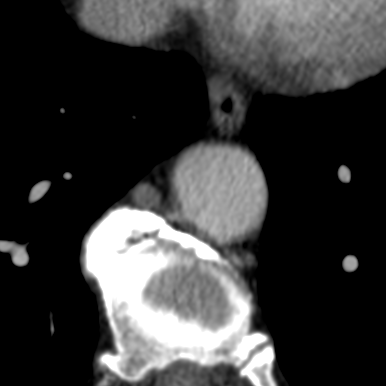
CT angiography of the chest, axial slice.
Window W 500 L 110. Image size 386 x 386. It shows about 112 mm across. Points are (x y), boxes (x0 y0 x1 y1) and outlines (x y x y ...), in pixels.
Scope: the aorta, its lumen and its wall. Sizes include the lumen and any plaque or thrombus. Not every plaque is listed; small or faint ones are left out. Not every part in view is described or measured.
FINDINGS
Descending thoracic aorta outline (199 147 239 149 262 175 264 212 251 228 229 240 211 238 180 214 176 170 183 158): no aneurysm, dissection or stenosis, diameter about 27 mm. Patent lumen: near 170 HU.
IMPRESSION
No aneurysm, dissection or stenosis here.